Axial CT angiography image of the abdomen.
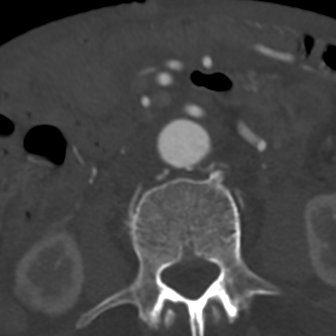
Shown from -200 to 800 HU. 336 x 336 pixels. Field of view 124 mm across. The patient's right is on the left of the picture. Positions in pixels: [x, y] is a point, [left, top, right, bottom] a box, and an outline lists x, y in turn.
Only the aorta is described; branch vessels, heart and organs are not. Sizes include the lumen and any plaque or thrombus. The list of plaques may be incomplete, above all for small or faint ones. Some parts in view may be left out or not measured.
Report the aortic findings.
Abdominal aorta [158, 121, 208, 167]: not aneurysmal, dissected or narrowed, diameter about 18 mm.